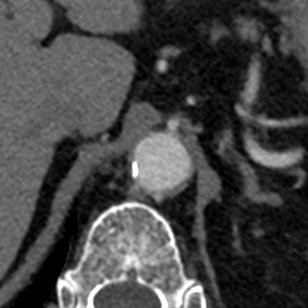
Transverse CT angiogram image through the aorta.
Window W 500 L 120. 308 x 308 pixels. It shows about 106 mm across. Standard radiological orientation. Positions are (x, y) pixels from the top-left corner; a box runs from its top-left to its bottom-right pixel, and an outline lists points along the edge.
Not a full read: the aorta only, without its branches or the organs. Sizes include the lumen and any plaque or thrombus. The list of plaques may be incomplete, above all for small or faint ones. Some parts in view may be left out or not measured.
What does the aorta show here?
Aorta: (130, 129)-(193, 198)
- finding: single lumen, without aneurysm or stenosis
- size: measuring 24 by 22 mm
- contrast-filled lumen: outline (154, 134) (165, 134) (175, 140) (185, 150) (187, 158) (187, 168) (183, 170) (185, 176) (164, 188) (146, 186) (138, 174) (139, 164) (135, 162) (137, 143)
- non-calcified wall material: (157, 193), along the posterior wall; (182, 142), along the left anterior wall
- wall calcification: (135, 171), along the right wall